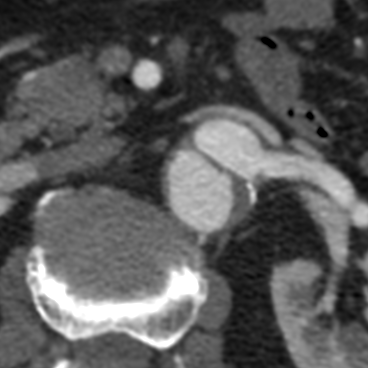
Transverse CT angiography image through the abdomen.
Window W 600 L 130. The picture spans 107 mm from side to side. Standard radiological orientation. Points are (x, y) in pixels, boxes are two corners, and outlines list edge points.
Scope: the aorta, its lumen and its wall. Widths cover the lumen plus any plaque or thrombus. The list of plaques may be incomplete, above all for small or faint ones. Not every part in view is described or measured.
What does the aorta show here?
Abdominal aorta outline (216, 120) (235, 122) (256, 139) (261, 148) (261, 171) (254, 180) (254, 203) (235, 222) (219, 229) (198, 229) (172, 210) (163, 190) (163, 171) (170, 155) (182, 143) (203, 124): dissection, measuring 33 by 27 mm. True lumen: outline (216, 120) (235, 122) (256, 139) (261, 150) (261, 171) (251, 179) (197, 148) (195, 132), along the left anterior wall. False lumen: outline (179, 152) (198, 154) (229, 178) (231, 206) (219, 227) (193, 227) (172, 208) (170, 166), along the right posterior wall, near 250 HU. Non-calcified wall material: (189, 146), on the right anterior side; outline (211, 158) (246, 179) (242, 185) (247, 189) (249, 206) (230, 225) (224, 223) (232, 206) (230, 178) (208, 163), on the left posterior side.